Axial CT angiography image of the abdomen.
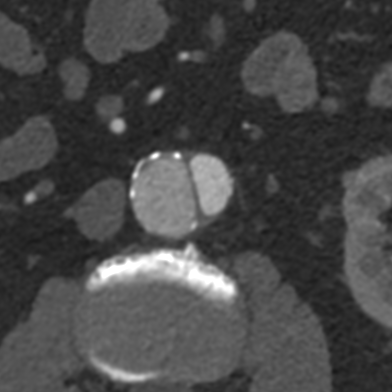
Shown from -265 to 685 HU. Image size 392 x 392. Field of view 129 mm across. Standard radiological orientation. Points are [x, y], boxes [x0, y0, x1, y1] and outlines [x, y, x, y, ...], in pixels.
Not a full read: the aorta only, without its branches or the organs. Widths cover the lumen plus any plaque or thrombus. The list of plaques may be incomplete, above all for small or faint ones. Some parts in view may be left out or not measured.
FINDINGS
Abdominal aorta outline [169, 153, 215, 157, 233, 179, 233, 196, 225, 206, 182, 235, 147, 231, 130, 202, 136, 165, 151, 155]: dissected, with a true and a false lumen, 35 x 27 mm. True lumen: outline [197, 155, 219, 159, 229, 173, 227, 202, 214, 215, 206, 215, 201, 210, 197, 189, 191, 181, 189, 161], on the left side, near 360 HU. False lumen: outline [164, 156, 174, 163, 183, 163, 190, 177, 194, 217, 182, 235, 152, 231, 134, 210, 140, 174, 149, 165, 155, 167], along the right posterior wall, about 250 HU. Calcified plaque: [155, 155], along the right anterior wall; [177, 155], along the anterior wall.
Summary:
Dissection of the abdominal aorta. Calcified plaque.